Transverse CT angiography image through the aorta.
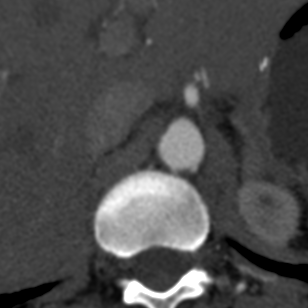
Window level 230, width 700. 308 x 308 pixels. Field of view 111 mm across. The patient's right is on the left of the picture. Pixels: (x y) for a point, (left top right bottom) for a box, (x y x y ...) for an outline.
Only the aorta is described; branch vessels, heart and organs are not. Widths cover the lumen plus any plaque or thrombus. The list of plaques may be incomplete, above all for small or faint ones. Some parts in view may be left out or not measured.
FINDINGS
Aorta outline (178 119 188 119 203 140 203 155 193 168 171 168 159 155 161 136): unremarkable, diameter about 17 mm. Contrast-filled lumen: near 310 HU.
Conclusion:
Normal aorta here.